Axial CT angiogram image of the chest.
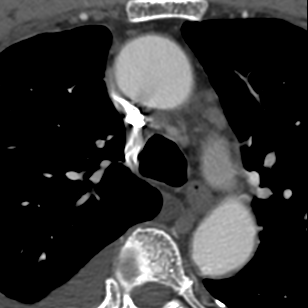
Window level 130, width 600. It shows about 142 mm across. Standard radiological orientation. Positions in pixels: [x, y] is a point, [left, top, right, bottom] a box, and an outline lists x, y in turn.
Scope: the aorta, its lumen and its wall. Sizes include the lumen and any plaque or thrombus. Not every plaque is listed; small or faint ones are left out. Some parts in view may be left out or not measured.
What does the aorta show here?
[{"segment": "ascending aorta", "location": "[116, 36, 189, 107]", "finding": "no aneurysm, dissection or stenosis", "size": "diameter about 34 mm"},
{"segment": "descending aorta", "location": "[193, 202, 253, 273]", "finding": "no aneurysm, dissection or stenosis", "size": "short axis about 26 mm (oblique cut)"}]